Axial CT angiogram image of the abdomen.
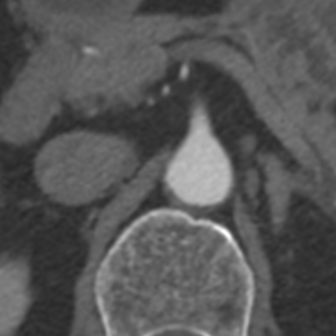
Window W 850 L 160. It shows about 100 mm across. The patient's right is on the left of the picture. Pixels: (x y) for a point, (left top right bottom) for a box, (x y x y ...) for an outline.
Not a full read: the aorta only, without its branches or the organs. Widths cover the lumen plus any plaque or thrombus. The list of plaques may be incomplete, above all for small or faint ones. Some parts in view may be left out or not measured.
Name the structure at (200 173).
Patent lumen of the abdominal aorta.
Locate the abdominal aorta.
(167 141 232 204).
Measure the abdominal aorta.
Measuring 20 by 19 mm.
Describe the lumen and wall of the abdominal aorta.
Patent lumen: about 340 HU.
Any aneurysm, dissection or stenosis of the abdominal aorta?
Not aneurysmal, dissected or narrowed.